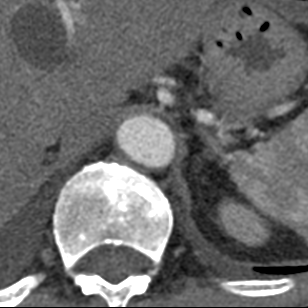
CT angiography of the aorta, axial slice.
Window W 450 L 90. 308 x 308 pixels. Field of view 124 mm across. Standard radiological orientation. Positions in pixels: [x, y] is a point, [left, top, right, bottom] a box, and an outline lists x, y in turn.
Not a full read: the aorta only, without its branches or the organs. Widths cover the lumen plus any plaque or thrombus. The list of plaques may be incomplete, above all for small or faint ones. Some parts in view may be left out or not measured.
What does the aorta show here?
Aorta outline [135, 117, 158, 120, 167, 127, 172, 136, 172, 150, 164, 163, 146, 164, 138, 161, 121, 145, 118, 130, 127, 120]: single lumen, without aneurysm or stenosis, short axis about 18 mm (oblique cut).